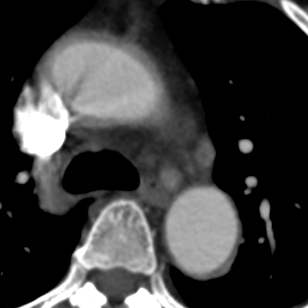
CT angiogram of the chest, axial slice.
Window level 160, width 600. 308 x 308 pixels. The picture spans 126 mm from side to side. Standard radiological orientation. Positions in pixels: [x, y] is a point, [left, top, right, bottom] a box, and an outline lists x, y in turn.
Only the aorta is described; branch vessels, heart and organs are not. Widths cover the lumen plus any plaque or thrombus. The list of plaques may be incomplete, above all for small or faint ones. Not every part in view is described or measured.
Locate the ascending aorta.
Outline [76, 43, 99, 43, 127, 53, 152, 79, 155, 86, 154, 105, 145, 114, 135, 118, 79, 114, 73, 108, 73, 100, 81, 86, 75, 83, 68, 91, 61, 91, 53, 80, 55, 58, 65, 48].
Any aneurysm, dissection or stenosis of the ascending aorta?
Single lumen, without aneurysm or stenosis.
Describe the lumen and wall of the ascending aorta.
Contrast-filled lumen: about 250 HU.
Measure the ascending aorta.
Short axis about 29 mm (oblique cut).
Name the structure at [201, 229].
Contrast-filled lumen of the descending thoracic aorta.
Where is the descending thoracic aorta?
Outline [193, 189, 218, 191, 229, 204, 236, 221, 236, 235, 229, 254, 216, 267, 204, 272, 188, 270, 174, 255, 168, 239, 169, 213, 174, 203].
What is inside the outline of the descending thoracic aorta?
Contrast-filled lumen: near 260 HU.
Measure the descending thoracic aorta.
About 28 mm wide, cut at a slant.
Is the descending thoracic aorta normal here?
Normal.